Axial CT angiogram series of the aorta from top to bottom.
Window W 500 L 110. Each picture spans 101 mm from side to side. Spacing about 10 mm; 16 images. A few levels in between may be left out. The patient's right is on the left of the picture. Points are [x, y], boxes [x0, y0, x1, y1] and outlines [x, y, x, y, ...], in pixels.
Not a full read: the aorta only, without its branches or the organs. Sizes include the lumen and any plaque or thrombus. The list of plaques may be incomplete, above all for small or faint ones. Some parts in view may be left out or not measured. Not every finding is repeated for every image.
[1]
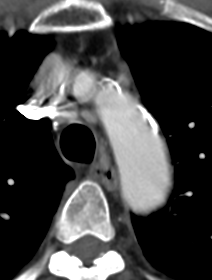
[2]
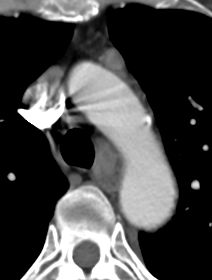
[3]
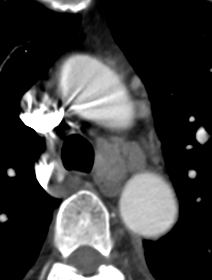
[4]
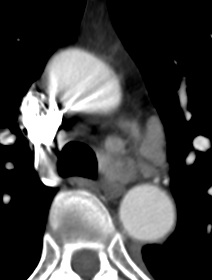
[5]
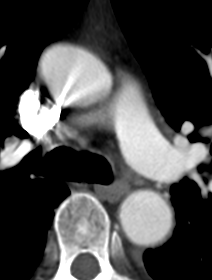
Image 1. Aortic arch outline [109, 84, 115, 84, 145, 108, 159, 129, 167, 148, 171, 180, 163, 188, 162, 199, 146, 208, 134, 208, 124, 195, 122, 174, 115, 149, 99, 111, 99, 99]: single lumen, without aneurysm or stenosis, cut lengthwise, about 24 mm wide. Wall calcification: [142, 109]; [152, 122].
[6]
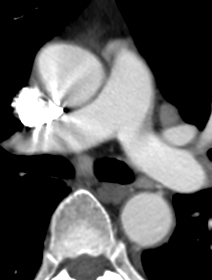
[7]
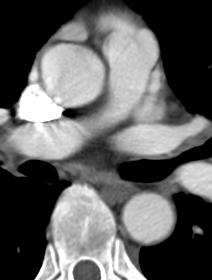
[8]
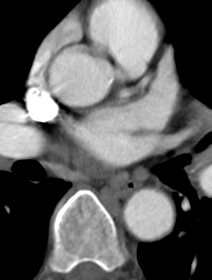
Image 6. Ascending aorta outline [60, 38, 72, 38, 80, 43, 98, 61, 101, 68, 100, 85, 79, 104, 57, 105, 51, 101, 44, 87, 43, 78, 36, 69, 37, 58, 43, 50]: no aneurysm, dissection or stenosis, measuring 33 by 29 mm. Descending thoracic aorta outline [140, 194, 159, 195, 169, 211, 166, 232, 154, 242, 137, 242, 124, 227, 124, 208]: no aneurysm, dissection or stenosis, 24 x 22 mm.
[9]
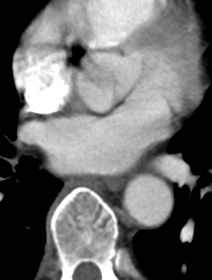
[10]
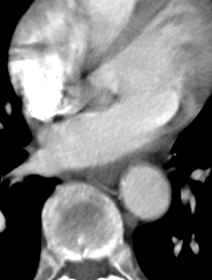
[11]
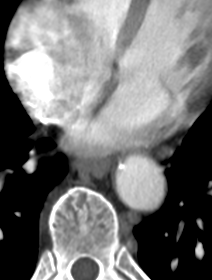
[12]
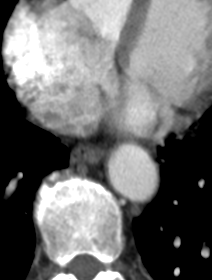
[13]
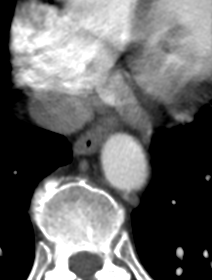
Image 13. Descending thoracic aorta outline [115, 136, 128, 136, 137, 141, 149, 156, 149, 178, 136, 193, 117, 193, 102, 180, 103, 152, 106, 143]: not aneurysmal, dissected or narrowed, 29 x 24 mm.
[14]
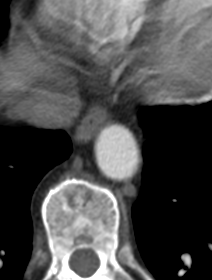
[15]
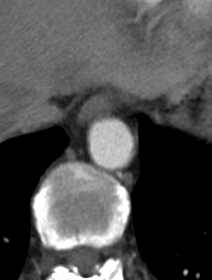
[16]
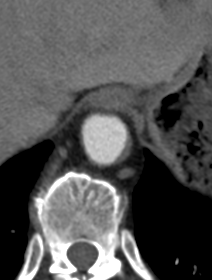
Image 15. Aorta outline [103, 122, 120, 123, 131, 138, 128, 156, 119, 166, 105, 166, 93, 157, 91, 131, 98, 123]: single lumen, without aneurysm or stenosis, diameter about 21 mm.
Conclusion:
No aneurysm, dissection or stenosis on these images. Atherosclerosis, with aortic wall calcification.